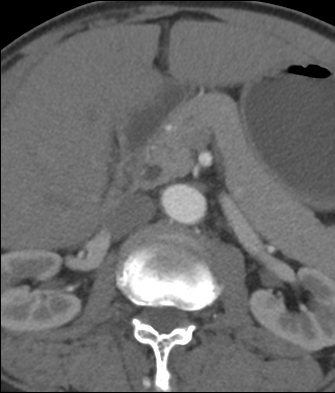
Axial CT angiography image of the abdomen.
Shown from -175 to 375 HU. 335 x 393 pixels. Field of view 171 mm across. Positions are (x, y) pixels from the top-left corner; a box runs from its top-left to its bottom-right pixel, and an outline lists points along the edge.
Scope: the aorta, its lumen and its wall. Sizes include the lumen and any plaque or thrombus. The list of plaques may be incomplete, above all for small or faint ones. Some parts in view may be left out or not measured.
Findings:
Abdominal aorta outline (172, 185) (194, 187) (205, 198) (205, 210) (196, 222) (179, 222) (165, 212) (161, 202) (162, 193): no aneurysm, dissection or stenosis, 24 x 20 mm.
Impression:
No aneurysm, dissection or stenosis here.